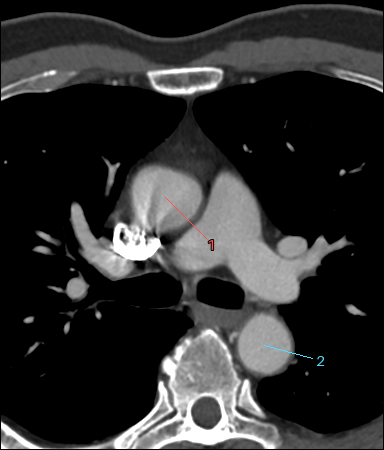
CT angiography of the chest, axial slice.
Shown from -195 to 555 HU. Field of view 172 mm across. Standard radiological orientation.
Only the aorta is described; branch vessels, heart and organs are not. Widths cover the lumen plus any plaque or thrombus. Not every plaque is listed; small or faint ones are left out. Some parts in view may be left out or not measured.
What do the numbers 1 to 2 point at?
1. Contrast-filled lumen of the ascending aorta.
2. Contrast-filled lumen of the descending thoracic aorta.
No aneurysm, dissection or stenosis here.